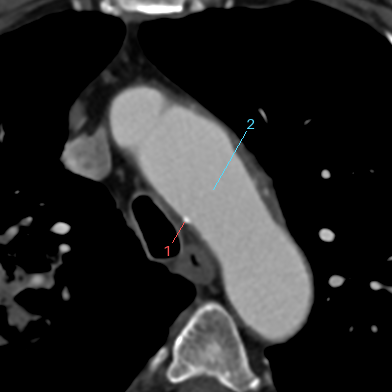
CT angiogram of the upper chest, axial slice.
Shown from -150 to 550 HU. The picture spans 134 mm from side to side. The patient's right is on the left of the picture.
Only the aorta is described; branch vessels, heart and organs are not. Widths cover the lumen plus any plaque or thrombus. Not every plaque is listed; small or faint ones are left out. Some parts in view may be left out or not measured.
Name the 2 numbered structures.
1. Calcified plaque in the aortic arch.
2. Patent lumen of the aortic arch.
No aneurysm, dissection or stenosis here. Atherosclerosis, with aortic wall calcification.